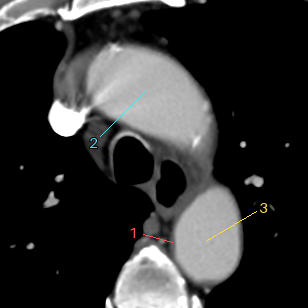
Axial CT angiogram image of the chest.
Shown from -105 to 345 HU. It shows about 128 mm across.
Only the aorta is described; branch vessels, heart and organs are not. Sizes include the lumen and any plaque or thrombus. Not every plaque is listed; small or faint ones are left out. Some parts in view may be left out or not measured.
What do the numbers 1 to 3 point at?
1. Non-calcified plaque or thrombus in the descending aorta.
2. Lumen of the ascending aorta.
3. Lumen of the descending aorta.
No aneurysm, dissection or stenosis here. Atherosclerosis, with calcified plaque and non-calcified plaque or thrombus.